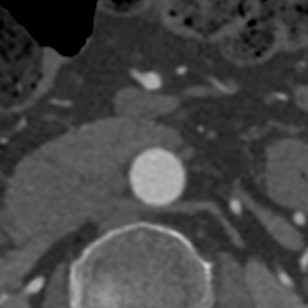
Axial CT angiography image of the abdomen.
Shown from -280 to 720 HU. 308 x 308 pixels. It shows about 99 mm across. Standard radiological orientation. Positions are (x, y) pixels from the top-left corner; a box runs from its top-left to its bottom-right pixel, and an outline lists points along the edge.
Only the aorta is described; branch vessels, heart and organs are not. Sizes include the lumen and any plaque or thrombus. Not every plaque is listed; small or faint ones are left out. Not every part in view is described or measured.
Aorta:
Abdominal aorta (130, 149)-(183, 204): single lumen, without aneurysm or stenosis, measuring 18 by 17 mm.
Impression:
No aneurysm, dissection or stenosis here.